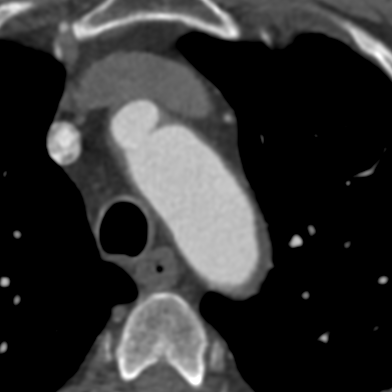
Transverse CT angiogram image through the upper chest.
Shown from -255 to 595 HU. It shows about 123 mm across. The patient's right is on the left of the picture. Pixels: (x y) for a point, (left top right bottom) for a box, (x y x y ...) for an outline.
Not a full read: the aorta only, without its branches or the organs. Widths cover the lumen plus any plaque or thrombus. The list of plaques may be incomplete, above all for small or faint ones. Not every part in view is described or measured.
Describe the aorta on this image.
Aortic arch: outline (132 101 149 101 158 110 161 124 186 127 220 159 246 196 254 216 256 262 239 286 218 286 202 277 185 258 166 221 132 179 125 152 112 136 114 115)
- finding: no aneurysm, dissection or stenosis
- size: seen along its length, about 26 mm in width
- patent lumen: near 380 HU